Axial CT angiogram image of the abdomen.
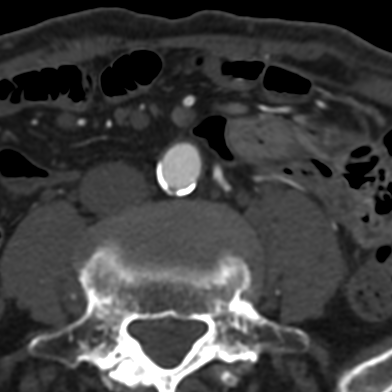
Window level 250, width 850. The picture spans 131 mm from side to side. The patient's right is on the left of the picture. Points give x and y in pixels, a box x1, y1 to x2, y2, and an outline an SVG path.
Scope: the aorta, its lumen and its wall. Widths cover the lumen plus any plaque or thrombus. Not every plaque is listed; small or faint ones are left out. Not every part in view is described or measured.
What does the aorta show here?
[{"segment": "abdominal aorta", "location": "x1=157 y1=146 x2=198 y2=195", "finding": "single lumen, without aneurysm or stenosis", "size": "17 x 14 mm", "lumen": "(x=181, y=166)", "wall calcification": "(x=182, y=192), on the posterior side"}]